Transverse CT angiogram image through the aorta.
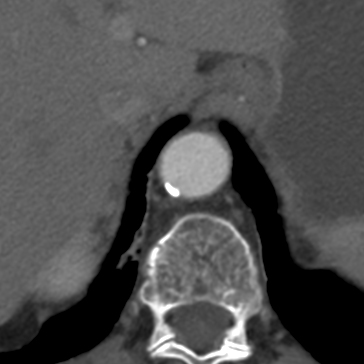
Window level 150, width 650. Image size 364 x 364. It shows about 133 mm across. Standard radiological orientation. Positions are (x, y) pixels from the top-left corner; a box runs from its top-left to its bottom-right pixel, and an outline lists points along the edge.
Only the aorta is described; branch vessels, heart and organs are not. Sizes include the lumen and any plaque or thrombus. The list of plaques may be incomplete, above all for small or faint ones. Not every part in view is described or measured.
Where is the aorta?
(159, 128)-(230, 199).
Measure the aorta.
Measuring 27 by 26 mm.
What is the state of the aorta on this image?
Not aneurysmal, dissected or narrowed.
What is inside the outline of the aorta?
Contrast-filled lumen: (195, 164), near 260 HU. Calcified plaque: (173, 191), along the right posterior wall.